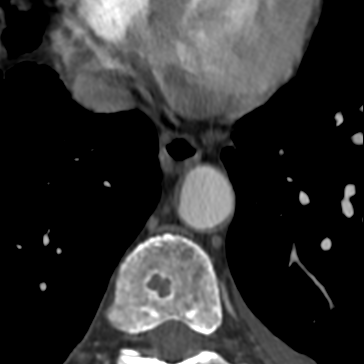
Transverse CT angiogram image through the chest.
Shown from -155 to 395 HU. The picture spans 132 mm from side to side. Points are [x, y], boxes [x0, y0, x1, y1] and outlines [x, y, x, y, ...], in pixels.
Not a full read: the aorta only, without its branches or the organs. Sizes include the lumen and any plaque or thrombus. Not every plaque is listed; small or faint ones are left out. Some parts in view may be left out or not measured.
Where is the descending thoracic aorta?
Outline [196, 167, 210, 167, 219, 172, 232, 195, 232, 209, 226, 223, 209, 232, 188, 226, 179, 217, 174, 204, 179, 182].
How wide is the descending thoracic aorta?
Measuring 24 by 21 mm.
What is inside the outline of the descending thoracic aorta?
Contrast-filled lumen: about 200 HU. Non-calcified wall material: [177, 199], on the right side, about 20 HU.
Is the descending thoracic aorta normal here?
Not aneurysmal, dissected or narrowed.